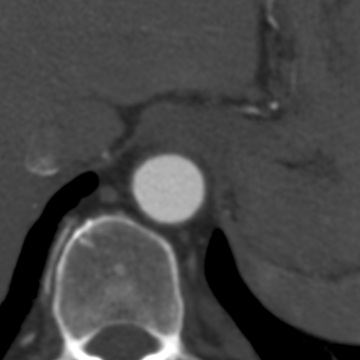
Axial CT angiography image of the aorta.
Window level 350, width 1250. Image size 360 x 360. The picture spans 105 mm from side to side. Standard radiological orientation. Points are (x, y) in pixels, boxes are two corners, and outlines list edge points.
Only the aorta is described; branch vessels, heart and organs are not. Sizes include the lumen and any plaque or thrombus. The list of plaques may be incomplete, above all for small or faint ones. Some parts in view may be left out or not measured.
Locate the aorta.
(131, 153)-(204, 223).
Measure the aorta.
Diameter about 21 mm.
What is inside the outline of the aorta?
Lumen: near 590 HU.
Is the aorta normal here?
Not aneurysmal, dissected or narrowed.